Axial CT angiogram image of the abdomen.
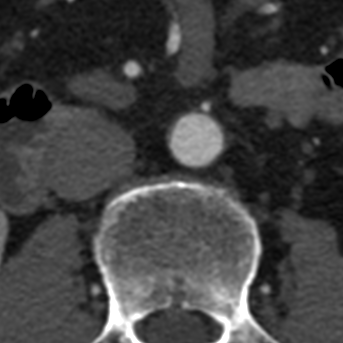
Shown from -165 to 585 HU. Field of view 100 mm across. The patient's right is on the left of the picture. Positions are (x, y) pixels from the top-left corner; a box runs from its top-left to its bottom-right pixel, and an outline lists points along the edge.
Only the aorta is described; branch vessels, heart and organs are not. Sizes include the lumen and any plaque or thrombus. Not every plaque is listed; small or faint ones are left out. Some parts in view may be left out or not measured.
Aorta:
Abdominal aorta (172, 117)-(221, 164): single lumen, without aneurysm or stenosis, diameter about 14 mm.
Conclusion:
No aneurysm, dissection or stenosis here.